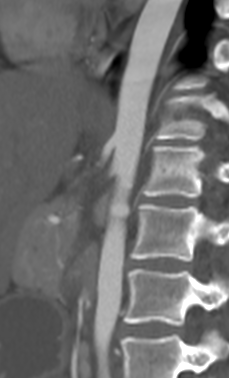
CT angiogram of the abdomen, sagittal view.
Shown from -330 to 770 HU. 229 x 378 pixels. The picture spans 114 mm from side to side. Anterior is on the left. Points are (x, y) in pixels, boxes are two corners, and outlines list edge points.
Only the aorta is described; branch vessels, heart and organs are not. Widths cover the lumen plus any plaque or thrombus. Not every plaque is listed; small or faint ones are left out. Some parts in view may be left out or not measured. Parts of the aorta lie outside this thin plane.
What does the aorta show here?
Aorta from the descending thoracic part to the abdominal part outline (150, 0) (183, 0) (173, 12) (159, 54) (159, 65) (155, 66) (145, 95) (143, 127) (131, 182) (125, 193) (118, 193) (121, 180) (117, 173) (113, 173) (117, 150) (110, 139) (117, 130) (123, 82) (129, 65) (129, 46) (133, 45) (131, 38) (142, 20) (144, 4): unremarkable, greatest width here about 15 mm.
Abdominal aorta (97, 221)-(122, 348): unremarkable, greatest width here about 10 mm.